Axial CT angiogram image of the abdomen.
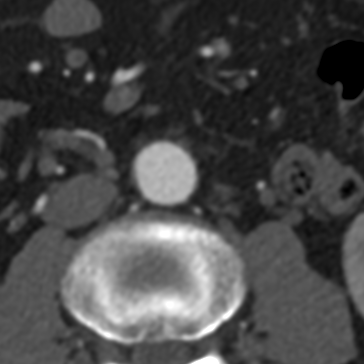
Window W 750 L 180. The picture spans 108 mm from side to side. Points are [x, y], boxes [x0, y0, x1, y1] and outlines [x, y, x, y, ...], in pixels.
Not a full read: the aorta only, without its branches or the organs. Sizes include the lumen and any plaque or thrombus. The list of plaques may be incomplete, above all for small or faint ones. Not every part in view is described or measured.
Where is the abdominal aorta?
Outline [156, 143, 179, 147, 193, 163, 193, 187, 182, 200, 151, 200, 140, 187, 138, 156].
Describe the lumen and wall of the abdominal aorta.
Contrast-filled lumen: about 330 HU.
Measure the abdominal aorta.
About 18 mm across.
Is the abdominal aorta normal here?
Not aneurysmal, dissected or narrowed.